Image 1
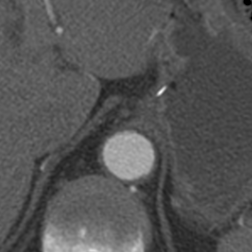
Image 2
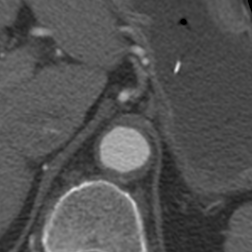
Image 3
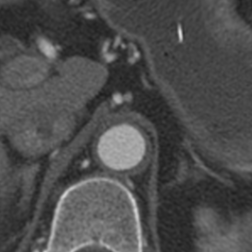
CT angiography of the aorta, axial stack going downward.
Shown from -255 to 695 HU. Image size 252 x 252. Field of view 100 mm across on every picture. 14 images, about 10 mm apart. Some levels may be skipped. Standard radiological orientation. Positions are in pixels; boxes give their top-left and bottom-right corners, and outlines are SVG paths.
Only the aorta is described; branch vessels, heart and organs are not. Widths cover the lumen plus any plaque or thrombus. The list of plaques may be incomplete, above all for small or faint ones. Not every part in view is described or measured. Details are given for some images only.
Image 2. Aorta x1=100 y1=127 x2=148 y2=170: single lumen, without aneurysm or stenosis, diameter about 18 mm.
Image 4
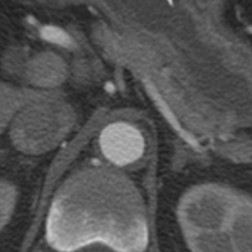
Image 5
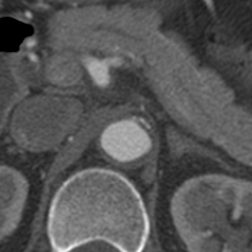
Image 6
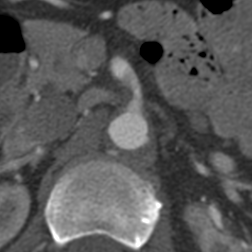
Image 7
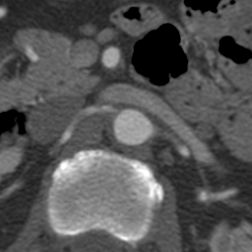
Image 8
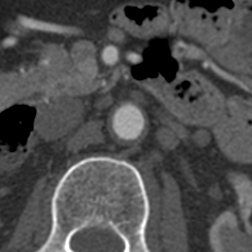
Image 4. Aorta x1=100 y1=123 x2=143 y2=165: single lumen, without aneurysm or stenosis, diameter about 17 mm.
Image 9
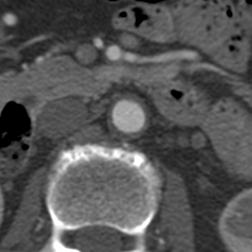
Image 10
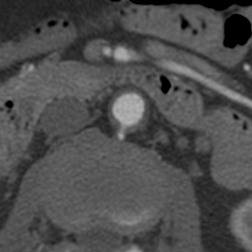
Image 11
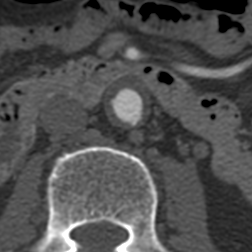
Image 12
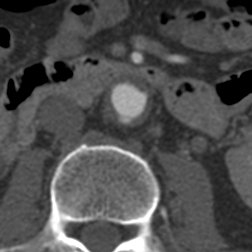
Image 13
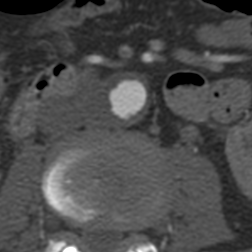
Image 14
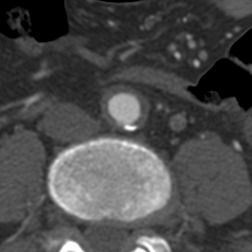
Image 14. Abdominal aorta x1=103 y1=88 x2=144 y2=131: not aneurysmal, dissected or narrowed, measuring 18 by 16 mm. Lumen: (x=124, y=108). Non-calcified wall material: (x=113, y=122), along the right posterior wall. Calcified plaque: (x=128, y=127), along the posterior wall.
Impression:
No aneurysm, dissection or stenosis on these images. Atherosclerosis, with calcified plaque and non-calcified plaque or thrombus.